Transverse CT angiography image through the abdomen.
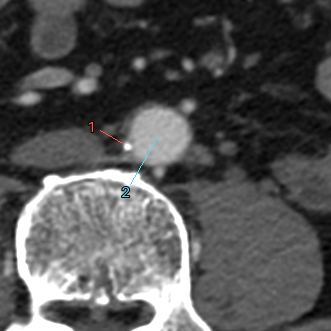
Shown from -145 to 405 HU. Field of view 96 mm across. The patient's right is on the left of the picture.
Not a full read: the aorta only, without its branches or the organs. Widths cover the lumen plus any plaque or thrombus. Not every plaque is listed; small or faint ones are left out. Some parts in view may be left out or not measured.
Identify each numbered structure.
1. Calcified plaque in the abdominal aorta.
2. Contrast-filled lumen of the abdominal aorta.
No aneurysm, dissection or stenosis here. Atherosclerosis, with calcified and non-calcified wall material.